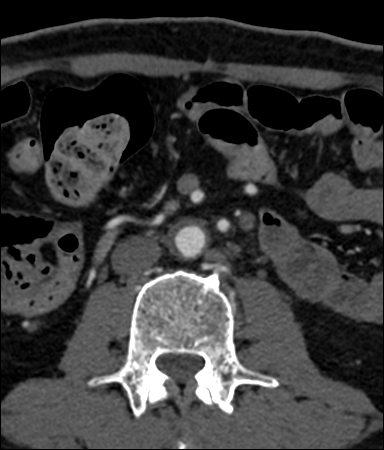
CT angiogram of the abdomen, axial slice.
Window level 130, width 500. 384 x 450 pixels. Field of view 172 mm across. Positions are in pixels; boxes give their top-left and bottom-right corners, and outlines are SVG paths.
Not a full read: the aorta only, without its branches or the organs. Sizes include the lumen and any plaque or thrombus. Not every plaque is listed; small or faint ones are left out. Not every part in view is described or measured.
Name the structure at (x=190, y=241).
Contrast-filled lumen of the abdominal aorta.
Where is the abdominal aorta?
Outline M179 225H191L203 234V245L193 255H184L171 245V233Z.
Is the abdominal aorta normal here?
Single lumen, without aneurysm or stenosis.
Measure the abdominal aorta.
Measuring 15 by 14 mm.
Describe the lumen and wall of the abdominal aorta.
Contrast-filled lumen: (x=190, y=241), about 230 HU. Non-calcified plaque or thrombus: (x=174, y=234), along the right anterior wall, near 40 HU.